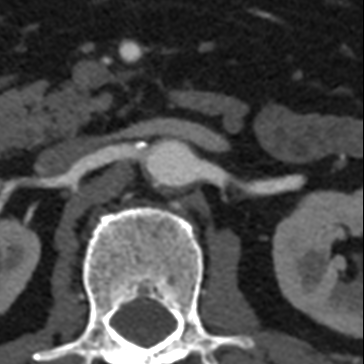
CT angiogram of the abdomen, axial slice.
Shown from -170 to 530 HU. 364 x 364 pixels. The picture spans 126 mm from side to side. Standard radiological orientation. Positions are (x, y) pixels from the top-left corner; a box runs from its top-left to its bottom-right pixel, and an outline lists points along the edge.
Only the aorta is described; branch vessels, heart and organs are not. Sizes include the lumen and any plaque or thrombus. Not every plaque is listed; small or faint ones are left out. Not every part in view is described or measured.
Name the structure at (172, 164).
Lumen of the abdominal aorta.
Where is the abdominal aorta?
Outline (165, 139) (187, 143) (199, 161) (199, 170) (193, 180) (182, 189) (160, 189) (147, 176) (147, 154) (156, 143).
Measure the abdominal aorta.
Measuring 19 by 18 mm.
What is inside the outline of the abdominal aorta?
Lumen: outline (168, 142) (183, 145) (199, 161) (199, 170) (190, 181) (179, 185) (161, 183) (147, 167) (147, 157) (156, 147), near 280 HU.
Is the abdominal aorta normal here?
No aneurysm, dissection or stenosis.